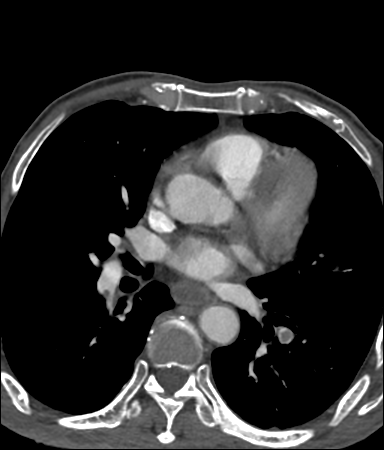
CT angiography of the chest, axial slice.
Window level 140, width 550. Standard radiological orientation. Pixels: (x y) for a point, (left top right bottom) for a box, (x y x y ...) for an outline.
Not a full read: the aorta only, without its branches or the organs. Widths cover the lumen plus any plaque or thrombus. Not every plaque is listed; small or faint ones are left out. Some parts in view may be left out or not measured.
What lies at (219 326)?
Lumen of the descending thoracic aorta.
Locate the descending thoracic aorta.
(198 302 240 344).
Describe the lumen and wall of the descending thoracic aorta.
Lumen: outline (216 306 232 311 237 322 233 336 224 342 210 338 201 327 201 317 204 311). Non-calcified wall material: outline (214 302 224 302 233 306 239 314 240 323 237 321 234 312 226 306 215 305 213 308 205 308), on the anterior side, near 80 HU.
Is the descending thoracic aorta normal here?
Not aneurysmal, dissected or narrowed.